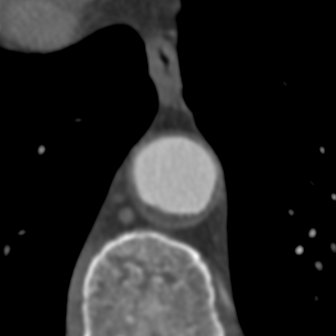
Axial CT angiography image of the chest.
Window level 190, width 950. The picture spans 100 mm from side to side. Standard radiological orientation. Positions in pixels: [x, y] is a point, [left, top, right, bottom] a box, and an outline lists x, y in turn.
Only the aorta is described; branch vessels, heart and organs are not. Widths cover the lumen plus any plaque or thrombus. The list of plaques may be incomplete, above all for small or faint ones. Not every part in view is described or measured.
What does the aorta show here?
Descending aorta [129, 135, 220, 226]: no aneurysm, dissection or stenosis, measuring 27 by 27 mm. Lumen: outline [164, 137, 183, 137, 201, 146, 211, 158, 215, 169, 213, 187, 197, 212, 163, 210, 145, 201, 138, 192, 133, 171, 136, 158, 152, 142], about 360 HU. Non-calcified wall material: outline [131, 174, 145, 202, 163, 211, 185, 215, 198, 212, 201, 217, 179, 226, 150, 219, 133, 200], along the right posterior wall, about 20 HU.